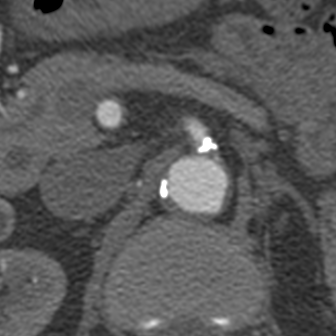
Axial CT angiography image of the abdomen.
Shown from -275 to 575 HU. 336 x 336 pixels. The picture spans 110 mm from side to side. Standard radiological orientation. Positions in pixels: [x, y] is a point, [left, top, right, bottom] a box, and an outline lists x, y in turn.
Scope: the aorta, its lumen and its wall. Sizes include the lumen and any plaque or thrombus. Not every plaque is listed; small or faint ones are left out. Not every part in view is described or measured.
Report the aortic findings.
Abdominal aorta outline [198, 139, 209, 139, 217, 147, 232, 174, 232, 195, 228, 203, 208, 218, 189, 218, 157, 197, 159, 182, 169, 166, 187, 153]: no aneurysm, dissection or stenosis, diameter about 24 mm. Lumen: [196, 186]. Wall calcification: [163, 192], along the right wall; [207, 143], on the left anterior side.